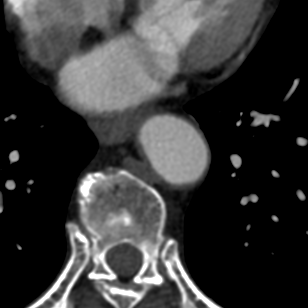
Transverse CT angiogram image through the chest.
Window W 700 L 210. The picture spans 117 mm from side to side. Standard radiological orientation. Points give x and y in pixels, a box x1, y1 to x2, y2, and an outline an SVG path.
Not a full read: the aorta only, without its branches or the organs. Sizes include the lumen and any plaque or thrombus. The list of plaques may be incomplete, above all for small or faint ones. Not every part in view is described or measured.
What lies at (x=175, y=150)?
Lumen of the descending thoracic aorta.
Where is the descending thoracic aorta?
Outline M155 117H173L185 122L198 135L205 149V163L194 178L170 181L151 162L142 142V128Z.
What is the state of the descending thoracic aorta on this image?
No aneurysm, dissection or stenosis.
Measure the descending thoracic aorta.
Short axis about 20 mm (oblique cut).
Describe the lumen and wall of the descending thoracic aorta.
Lumen: about 290 HU.